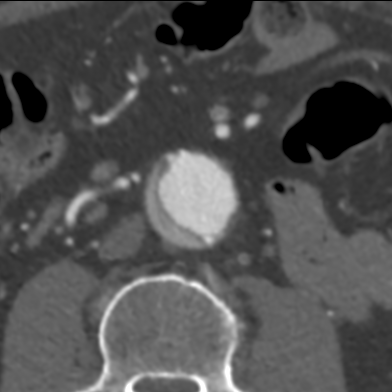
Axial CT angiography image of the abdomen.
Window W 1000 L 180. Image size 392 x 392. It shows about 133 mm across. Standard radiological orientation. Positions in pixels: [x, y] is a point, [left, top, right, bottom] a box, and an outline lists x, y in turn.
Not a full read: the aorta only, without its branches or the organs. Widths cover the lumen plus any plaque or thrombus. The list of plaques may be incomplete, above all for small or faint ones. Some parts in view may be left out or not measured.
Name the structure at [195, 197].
True lumen of the abdominal aorta.
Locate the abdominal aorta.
[145, 152, 235, 248].
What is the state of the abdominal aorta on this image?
Dissection, with two lumens.
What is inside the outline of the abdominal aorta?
True lumen: near 450 HU. False lumen: outline [148, 204, 152, 204, 172, 233, 186, 239, 186, 246, 168, 242, 155, 229, 147, 213], on the right posterior side, about 230 HU.
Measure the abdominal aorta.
Diameter about 32 mm.